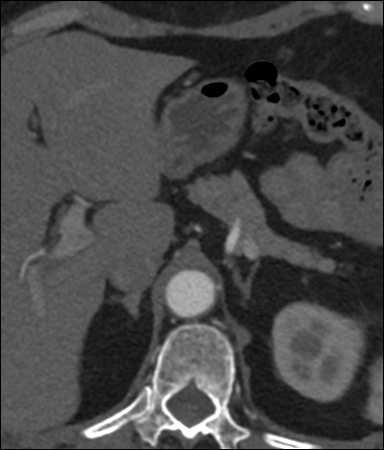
Transverse CT angiogram image through the aorta.
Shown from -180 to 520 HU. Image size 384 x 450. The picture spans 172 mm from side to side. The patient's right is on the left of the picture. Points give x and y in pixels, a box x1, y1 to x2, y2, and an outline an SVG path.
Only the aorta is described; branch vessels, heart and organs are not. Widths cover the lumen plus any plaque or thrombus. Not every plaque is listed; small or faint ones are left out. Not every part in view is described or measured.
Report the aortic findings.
Aorta: outline M181 272L201 273L212 284V300L205 309L195 314L181 315L168 303V285Z
- finding: single lumen, without aneurysm or stenosis
- size: diameter about 20 mm